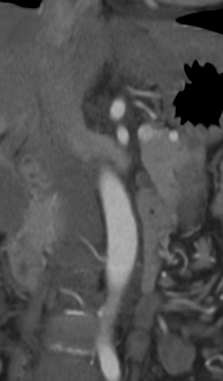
Coronal CT angiogram reformat of the abdominal aorta.
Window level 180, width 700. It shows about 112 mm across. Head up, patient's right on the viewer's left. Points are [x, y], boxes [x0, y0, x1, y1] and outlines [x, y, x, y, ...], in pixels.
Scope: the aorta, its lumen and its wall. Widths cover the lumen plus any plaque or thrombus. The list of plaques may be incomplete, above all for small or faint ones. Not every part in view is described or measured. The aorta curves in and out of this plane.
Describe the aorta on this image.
[{"segment": "abdominal aorta", "location": "outline [104, 171, 112, 171, 118, 176, 129, 198, 137, 228, 134, 265, 119, 296, 108, 334, 118, 363, 100, 363, 95, 350, 95, 343, 105, 328, 101, 312, 109, 295, 105, 269, 107, 227, 99, 184]", "finding": "no aneurysm, dissection or stenosis", "size": "up to about 16 mm wide on this picture"}]